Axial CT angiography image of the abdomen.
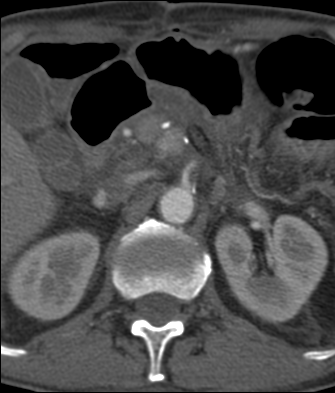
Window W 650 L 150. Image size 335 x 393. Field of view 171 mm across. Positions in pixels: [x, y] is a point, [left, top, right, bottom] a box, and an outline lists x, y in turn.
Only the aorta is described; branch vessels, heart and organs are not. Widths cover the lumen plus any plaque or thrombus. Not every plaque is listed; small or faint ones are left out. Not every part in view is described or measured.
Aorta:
Abdominal aorta outline [179, 185, 188, 185, 193, 189, 193, 210, 184, 223, 175, 224, 168, 222, 162, 216, 160, 199, 169, 189]: no aneurysm, dissection or stenosis, 21 x 17 mm.
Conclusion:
No aneurysm, dissection or stenosis here.